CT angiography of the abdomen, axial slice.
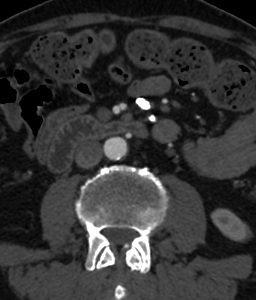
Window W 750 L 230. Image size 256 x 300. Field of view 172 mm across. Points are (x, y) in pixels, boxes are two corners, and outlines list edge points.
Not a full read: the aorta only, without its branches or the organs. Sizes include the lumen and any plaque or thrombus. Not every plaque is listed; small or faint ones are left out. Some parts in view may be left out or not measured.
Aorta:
Abdominal aorta (105, 138)-(125, 159): no aneurysm, dissection or stenosis, measuring 15 by 14 mm. Contrast-filled lumen: about 330 HU. Calcified plaque: (118, 158), on the posterior side.
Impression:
No aneurysm, dissection or stenosis here. Atherosclerosis, with aortic wall calcification.